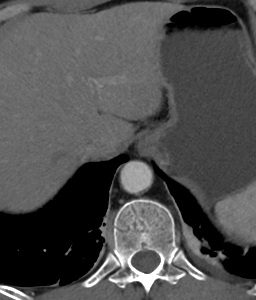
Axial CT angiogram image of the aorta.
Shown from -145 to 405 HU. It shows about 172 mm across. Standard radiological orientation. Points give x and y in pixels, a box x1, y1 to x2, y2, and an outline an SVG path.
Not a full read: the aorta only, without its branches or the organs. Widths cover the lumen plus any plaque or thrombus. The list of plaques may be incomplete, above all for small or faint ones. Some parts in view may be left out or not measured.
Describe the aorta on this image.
Aorta x1=122 y1=162 x2=150 y2=191: no aneurysm, dissection or stenosis, 20 x 19 mm.